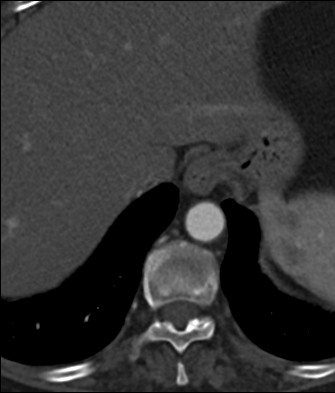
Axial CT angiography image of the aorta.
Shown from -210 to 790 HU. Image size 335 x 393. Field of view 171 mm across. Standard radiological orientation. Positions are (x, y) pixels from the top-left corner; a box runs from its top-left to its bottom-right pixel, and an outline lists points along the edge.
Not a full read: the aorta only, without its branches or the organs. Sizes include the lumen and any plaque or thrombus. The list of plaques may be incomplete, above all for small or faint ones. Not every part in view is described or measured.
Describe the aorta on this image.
Aorta outline (202, 199) (215, 202) (223, 210) (226, 218) (223, 231) (215, 239) (207, 241) (194, 239) (186, 231) (183, 223) (186, 210) (194, 202): not aneurysmal, dissected or narrowed, diameter about 22 mm. Contrast-filled lumen: about 410 HU.